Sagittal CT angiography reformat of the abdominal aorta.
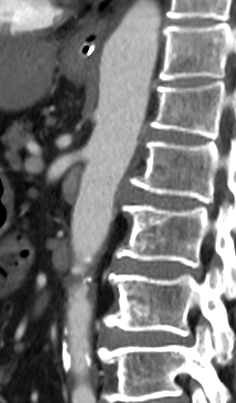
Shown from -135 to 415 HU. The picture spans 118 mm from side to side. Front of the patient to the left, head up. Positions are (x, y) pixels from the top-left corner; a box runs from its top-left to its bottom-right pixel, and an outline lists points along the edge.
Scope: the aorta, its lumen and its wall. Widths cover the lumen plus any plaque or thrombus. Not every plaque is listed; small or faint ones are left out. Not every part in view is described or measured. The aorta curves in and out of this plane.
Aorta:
Aorta from the descending thoracic part to the abdominal part outline (138, 2) (152, 2) (159, 18) (143, 120) (132, 155) (116, 184) (111, 217) (93, 254) (95, 259) (87, 262) (82, 271) (75, 271) (72, 269) (77, 260) (73, 244) (73, 213) (89, 162) (86, 156) (89, 141) (97, 125) (102, 54) (105, 44): no aneurysm, dissection or stenosis, greatest width here about 26 mm.
Abdominal aorta (61, 286)-(92, 374): no aneurysm, dissection or stenosis, cut off-center by this plane. Calcified plaque: (67, 362); (88, 360).
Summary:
No aneurysm, dissection or stenosis here. Atherosclerosis, with calcified plaque.